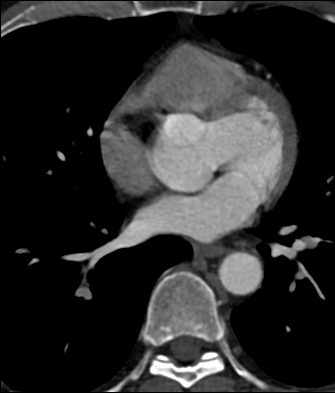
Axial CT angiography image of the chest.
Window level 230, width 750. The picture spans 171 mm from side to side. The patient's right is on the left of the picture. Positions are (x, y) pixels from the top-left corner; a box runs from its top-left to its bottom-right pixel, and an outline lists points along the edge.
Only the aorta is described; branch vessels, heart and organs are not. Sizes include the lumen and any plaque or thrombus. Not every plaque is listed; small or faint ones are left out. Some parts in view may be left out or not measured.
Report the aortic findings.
Descending thoracic aorta (220, 253)-(260, 294): not aneurysmal, dissected or narrowed, about 21 mm across.